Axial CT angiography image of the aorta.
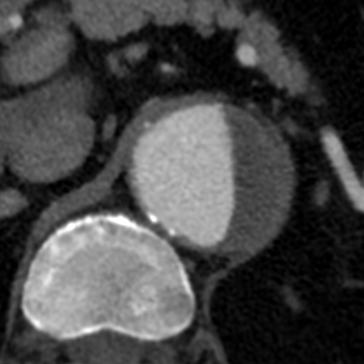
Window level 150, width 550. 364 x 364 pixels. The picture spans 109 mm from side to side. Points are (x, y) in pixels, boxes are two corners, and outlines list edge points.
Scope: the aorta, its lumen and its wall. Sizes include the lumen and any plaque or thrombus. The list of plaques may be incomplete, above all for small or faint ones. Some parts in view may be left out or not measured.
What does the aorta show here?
Aorta outline (195, 102) (231, 102) (256, 113) (276, 133) (288, 159) (288, 194) (276, 220) (256, 240) (231, 251) (195, 251) (170, 240) (147, 216) (134, 183) (134, 150) (139, 140) (157, 122): aneurysmal, diameter about 46 mm. Patent lumen: (185, 173), along the right wall, near 250 HU. Non-calcified wall material: outline (220, 102) (244, 106) (270, 125) (288, 159) (288, 194) (270, 228) (244, 247) (195, 251) (182, 247) (173, 238) (184, 234) (199, 245) (216, 243) (226, 233) (233, 208) (233, 161), along the left wall.